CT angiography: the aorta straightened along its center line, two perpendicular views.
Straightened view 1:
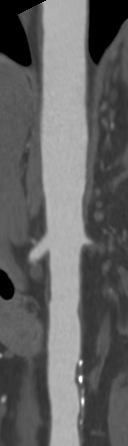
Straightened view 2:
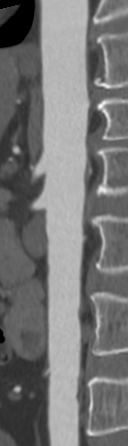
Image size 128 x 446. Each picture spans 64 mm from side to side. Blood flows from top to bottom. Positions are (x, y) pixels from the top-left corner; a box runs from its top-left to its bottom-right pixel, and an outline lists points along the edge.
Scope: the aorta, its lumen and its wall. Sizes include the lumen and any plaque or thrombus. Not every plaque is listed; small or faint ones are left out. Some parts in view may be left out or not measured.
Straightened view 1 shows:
Aorta from the descending thoracic part to the abdominal part: outline (46, 0) (86, 1) (79, 445) (50, 445) (52, 294) (45, 290) (51, 270) (50, 252) (42, 245) (47, 212) (41, 153)
- finding: no aneurysm, dissection or stenosis
- size: greatest width here about 23 mm
- non-calcified plaque or thrombus: (48, 284)
- calcified plaque: (80, 362); (80, 378); (82, 400)
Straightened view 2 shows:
Aorta from the descending thoracic part to the abdominal part: outline (41, 0) (87, 0) (84, 54) (89, 104) (81, 308) (77, 310) (82, 369) (77, 382) (81, 386) (76, 388) (80, 390) (76, 395) (80, 398) (77, 445) (51, 445) (49, 431) (49, 240) (47, 211) (40, 198) (45, 176) (37, 172) (44, 151)
- finding: not aneurysmal, dissected or narrowed
- size: greatest width here about 22 mm
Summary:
No aneurysm, dissection or stenosis here. Atherosclerosis, with calcified and non-calcified wall material.